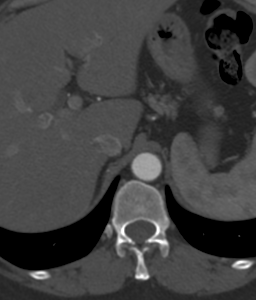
Axial CT angiogram image of the aorta.
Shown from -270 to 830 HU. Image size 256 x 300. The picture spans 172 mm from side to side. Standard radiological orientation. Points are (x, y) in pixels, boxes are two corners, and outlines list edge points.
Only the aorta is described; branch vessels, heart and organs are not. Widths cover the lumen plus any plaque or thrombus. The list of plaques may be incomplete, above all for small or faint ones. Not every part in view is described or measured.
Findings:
Aorta outline (142, 152) (148, 152) (155, 155) (161, 164) (159, 174) (152, 180) (143, 180) (137, 177) (131, 168) (133, 159): unremarkable, 21 x 19 mm.
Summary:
Normal aorta here.